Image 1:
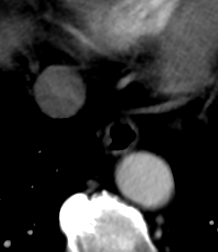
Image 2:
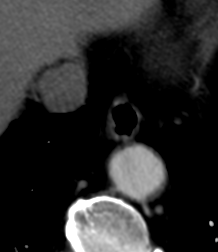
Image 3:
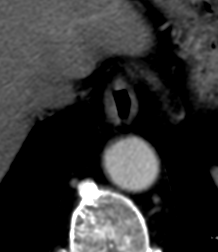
Axial CT angiogram series of the aorta from top to bottom.
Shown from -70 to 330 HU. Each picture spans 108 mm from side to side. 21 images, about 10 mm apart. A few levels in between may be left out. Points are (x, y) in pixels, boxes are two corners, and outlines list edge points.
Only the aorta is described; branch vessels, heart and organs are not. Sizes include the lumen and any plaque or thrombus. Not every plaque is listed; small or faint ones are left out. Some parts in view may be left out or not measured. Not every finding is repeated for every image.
Image 2. Aorta outline (134, 145) (141, 145) (148, 149) (160, 160) (164, 171) (163, 180) (159, 186) (143, 199) (123, 194) (115, 187) (110, 175) (111, 159) (121, 150): not aneurysmal, dissected or narrowed, measuring 27 by 26 mm.
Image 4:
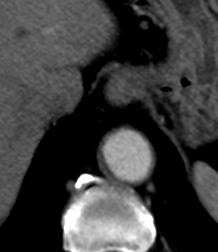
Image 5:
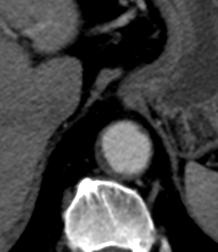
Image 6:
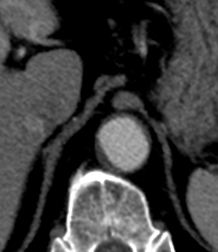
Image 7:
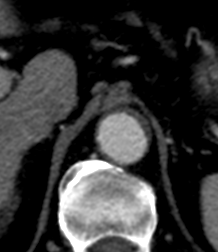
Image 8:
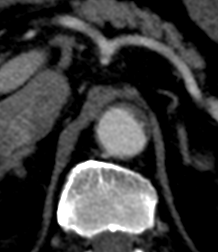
Image 8. Aorta outline (111, 107) (121, 107) (128, 111) (141, 125) (145, 143) (133, 155) (109, 155) (99, 140) (99, 119): single lumen, without aneurysm or stenosis, diameter about 24 mm.
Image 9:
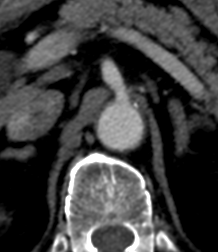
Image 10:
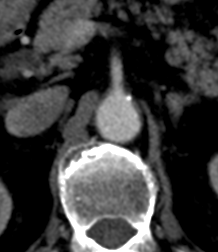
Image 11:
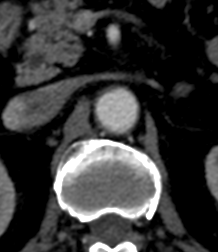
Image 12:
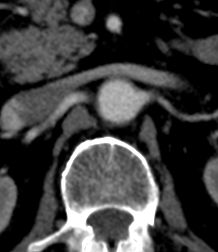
Image 10. Abdominal aorta outline (113, 88) (121, 88) (132, 97) (132, 105) (139, 116) (139, 130) (129, 140) (106, 139) (96, 125) (96, 110): no aneurysm, dissection or stenosis, diameter about 24 mm. Calcified plaque: (128, 98), on the left anterior side.
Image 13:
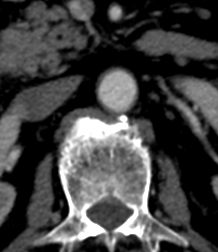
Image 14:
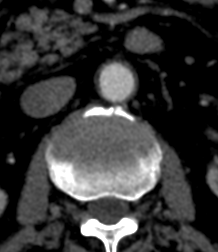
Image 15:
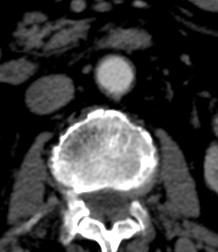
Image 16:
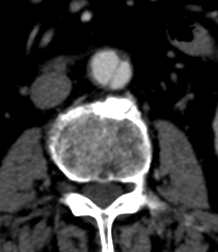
Image 16. Abdominal aorta outline (100, 49) (118, 50) (128, 61) (129, 79) (118, 89) (100, 87) (88, 75) (88, 61): dissection, 22 x 20 mm. True lumen: (102, 68), on the right anterior side. False lumen: (121, 73), on the left posterior side, near 210 HU.
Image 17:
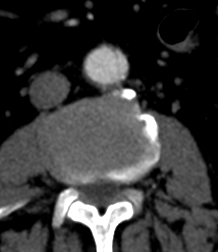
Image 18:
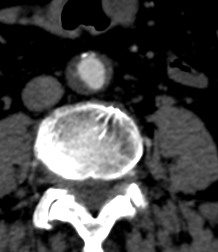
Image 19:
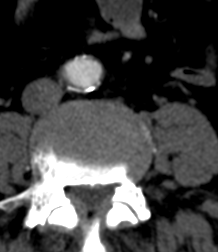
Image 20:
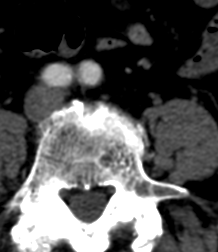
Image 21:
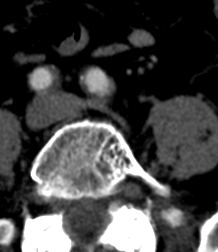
Image 17. Abdominal aorta outline (102, 46) (117, 49) (126, 60) (125, 76) (110, 87) (96, 87) (84, 75) (85, 59) (95, 49): dissected, with a true and a false lumen, 22 x 20 mm. True lumen: (102, 66). False lumen: (123, 61), along the left wall, about 190 HU.
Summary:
Dissection of the abdominal aorta, seen from images 16 to 17, widest on image 17 (short axis about 20 mm). Calcified plaque and non-calcified plaque or thrombus.